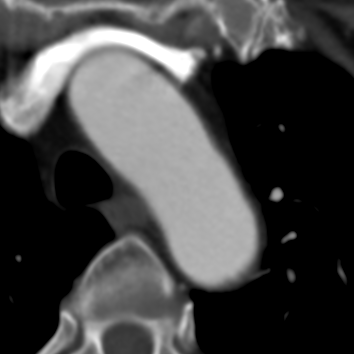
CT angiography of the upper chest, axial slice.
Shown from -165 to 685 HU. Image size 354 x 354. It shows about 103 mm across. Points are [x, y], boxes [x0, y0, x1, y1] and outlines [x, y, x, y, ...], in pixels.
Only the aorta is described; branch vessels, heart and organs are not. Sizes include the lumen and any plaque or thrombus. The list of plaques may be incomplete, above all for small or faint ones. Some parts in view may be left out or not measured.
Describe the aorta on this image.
[{"segment": "aortic arch", "location": "outline [112, 47, 128, 47, 177, 89, 237, 181, 253, 213, 255, 253, 234, 278, 218, 285, 204, 285, 188, 276, 178, 266, 162, 224, 141, 192, 107, 161, 84, 131, 70, 103, 72, 66, 84, 54]", "finding": "not aneurysmal, dissected or narrowed", "size": "cut lengthwise, about 28 mm wide", "lumen": "near 410 HU"}]